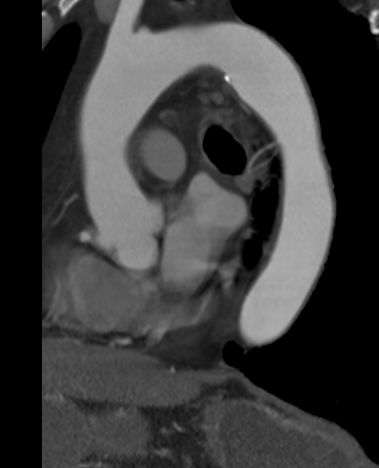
Oblique sagittal (candy-cane) CT angiogram reformat of the thoracic aorta.
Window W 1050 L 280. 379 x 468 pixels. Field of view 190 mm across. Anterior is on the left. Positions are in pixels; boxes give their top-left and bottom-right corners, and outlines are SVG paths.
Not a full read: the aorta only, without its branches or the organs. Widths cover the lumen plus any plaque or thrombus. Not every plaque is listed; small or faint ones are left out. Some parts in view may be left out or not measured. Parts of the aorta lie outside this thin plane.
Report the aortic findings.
Aorta from the ascending part to the descending thoracic part outline M227 24L263 35L296 70L331 200L315 276L286 326L265 341L249 339L241 317L277 246L286 161L276 133L224 80L220 66L200 62L172 79L126 135L122 156L142 199H90L87 189L82 121L107 43Z: single lumen, without aneurysm or stenosis, up to about 34 mm wide on this picture. Calcified plaque: (x=227, y=78).